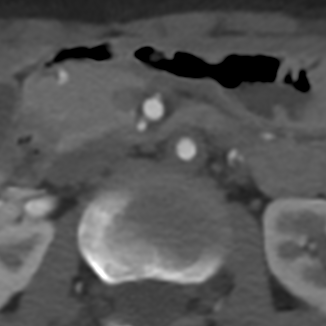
Transverse CT angiography image through the abdomen.
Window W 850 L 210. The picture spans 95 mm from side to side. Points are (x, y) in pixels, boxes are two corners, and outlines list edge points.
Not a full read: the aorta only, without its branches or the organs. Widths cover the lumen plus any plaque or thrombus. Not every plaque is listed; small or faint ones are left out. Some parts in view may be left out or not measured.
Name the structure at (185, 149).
Contrast-filled lumen of the abdominal aorta.
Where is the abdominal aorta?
(168, 134)-(204, 170).
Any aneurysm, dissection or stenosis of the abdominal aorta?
Luminal narrowing.
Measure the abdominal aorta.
Measuring 11 by 10 mm.
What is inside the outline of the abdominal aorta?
Contrast-filled lumen: (185, 149), 25% of the cross-section. Non-calcified plaque or thrombus: (192, 163).